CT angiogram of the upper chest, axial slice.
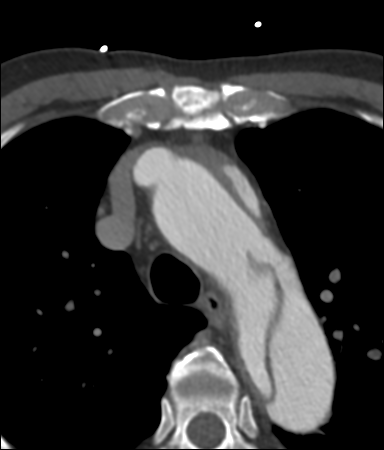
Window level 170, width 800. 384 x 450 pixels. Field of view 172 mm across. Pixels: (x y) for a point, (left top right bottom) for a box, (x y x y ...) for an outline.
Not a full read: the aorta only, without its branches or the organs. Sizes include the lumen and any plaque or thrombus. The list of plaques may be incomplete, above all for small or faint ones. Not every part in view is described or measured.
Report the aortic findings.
Aortic arch outline (147 149 169 149 213 174 236 168 248 183 257 200 255 222 290 261 332 362 330 404 313 429 282 428 267 416 266 403 240 356 230 296 164 238 153 215 152 191 135 182 134 163): dissection, with two lumens, seen along its length, about 40 mm in width. True lumen: outline (147 149 169 149 205 167 269 240 267 255 278 252 291 264 299 286 269 276 273 294 275 281 284 291 283 425 267 416 275 394 267 354 269 398 246 371 231 297 159 231 153 189 134 179 134 163). False lumen: outline (225 168 236 168 246 180 257 200 258 213 248 208); outline (279 278 300 289 323 335 332 365 329 407 315 427 305 431 285 428 287 406 282 360 288 327 282 311 285 291).